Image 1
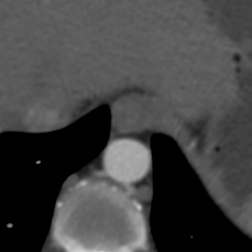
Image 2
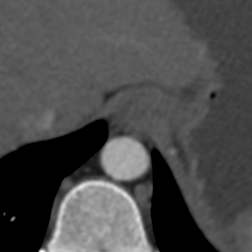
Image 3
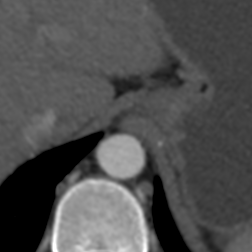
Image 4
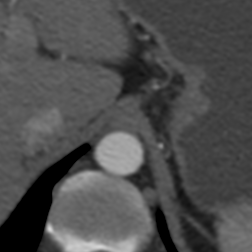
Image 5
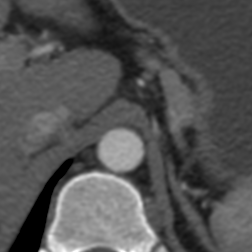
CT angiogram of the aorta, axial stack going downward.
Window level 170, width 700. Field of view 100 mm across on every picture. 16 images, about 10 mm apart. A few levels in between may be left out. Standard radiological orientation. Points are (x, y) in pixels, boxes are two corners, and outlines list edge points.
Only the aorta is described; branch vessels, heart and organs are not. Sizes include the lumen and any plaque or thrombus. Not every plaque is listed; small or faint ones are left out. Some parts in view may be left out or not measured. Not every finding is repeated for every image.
Image 4. Aorta outline (116, 132) (131, 135) (142, 151) (137, 168) (128, 173) (109, 171) (97, 157) (101, 140): normal, measuring 18 by 16 mm.
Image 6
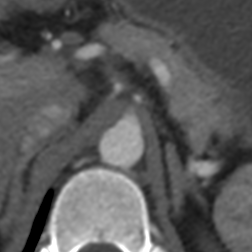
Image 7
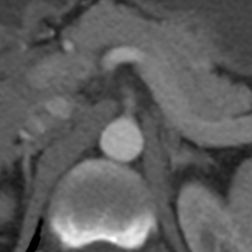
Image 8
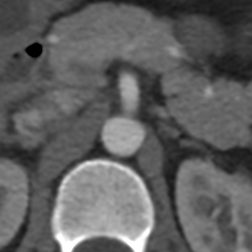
Image 8. Abdominal aorta outline (111, 118) (133, 120) (144, 131) (142, 141) (128, 155) (111, 151) (102, 139) (104, 125): unremarkable, about 16 mm across.
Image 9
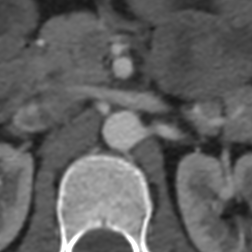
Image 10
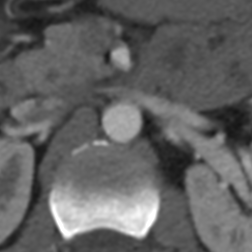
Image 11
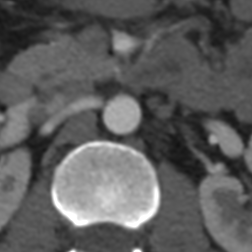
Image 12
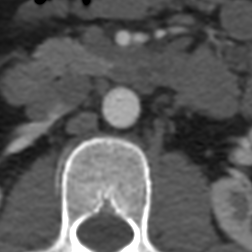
Image 11. Abdominal aorta outline (118, 96) (128, 96) (139, 107) (139, 120) (126, 133) (113, 131) (104, 121) (104, 109): unremarkable, measuring 15 by 14 mm.
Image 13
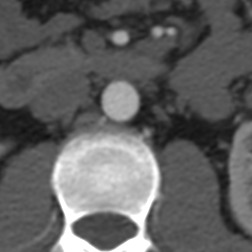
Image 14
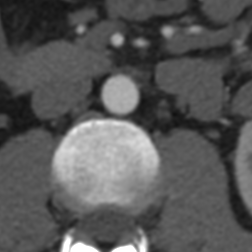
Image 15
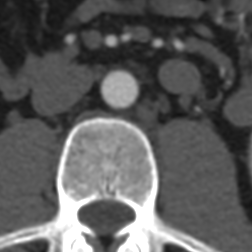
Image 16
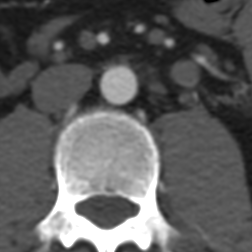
Image 15. Abdominal aorta outline (116, 71) (127, 73) (137, 85) (133, 101) (126, 106) (109, 104) (102, 93) (104, 80): normal, about 14 mm across.
Conclusion:
Normal aorta on these images.